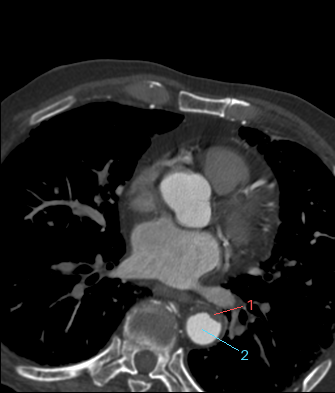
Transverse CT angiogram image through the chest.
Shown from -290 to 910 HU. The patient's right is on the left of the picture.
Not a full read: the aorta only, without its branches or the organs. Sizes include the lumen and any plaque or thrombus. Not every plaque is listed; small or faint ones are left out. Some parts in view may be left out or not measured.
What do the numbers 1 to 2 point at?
1. Wall thickening in the descending aorta.
2. Contrast-filled lumen of the descending aorta.
Non-enhancing wall thickening of the descending aorta.